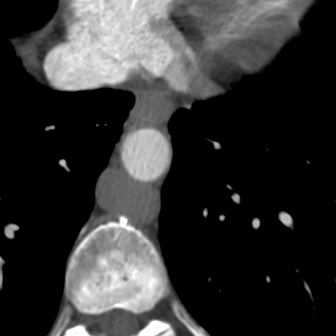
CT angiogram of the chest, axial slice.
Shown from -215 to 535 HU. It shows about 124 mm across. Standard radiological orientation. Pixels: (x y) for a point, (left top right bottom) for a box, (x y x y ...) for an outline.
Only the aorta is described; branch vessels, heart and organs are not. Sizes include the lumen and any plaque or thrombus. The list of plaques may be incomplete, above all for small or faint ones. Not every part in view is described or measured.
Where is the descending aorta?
(120 127 170 181).
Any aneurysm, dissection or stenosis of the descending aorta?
Not aneurysmal, dissected or narrowed.
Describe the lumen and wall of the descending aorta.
Patent lumen: near 350 HU.
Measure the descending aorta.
Diameter about 20 mm.